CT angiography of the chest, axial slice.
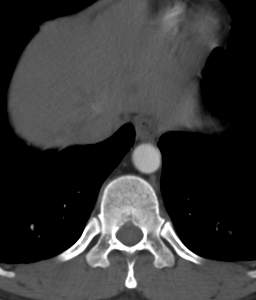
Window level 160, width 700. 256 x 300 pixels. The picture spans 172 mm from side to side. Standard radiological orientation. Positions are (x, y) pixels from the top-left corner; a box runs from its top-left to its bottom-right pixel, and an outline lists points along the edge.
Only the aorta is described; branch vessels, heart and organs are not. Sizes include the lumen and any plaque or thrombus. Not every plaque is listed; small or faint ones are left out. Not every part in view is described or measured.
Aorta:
Descending aorta (133, 144)-(159, 172): single lumen, without aneurysm or stenosis, diameter about 19 mm.
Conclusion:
No aneurysm, dissection or stenosis here.